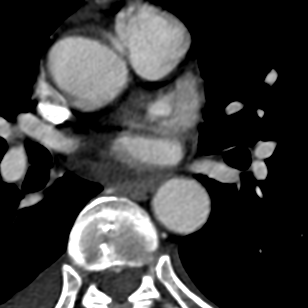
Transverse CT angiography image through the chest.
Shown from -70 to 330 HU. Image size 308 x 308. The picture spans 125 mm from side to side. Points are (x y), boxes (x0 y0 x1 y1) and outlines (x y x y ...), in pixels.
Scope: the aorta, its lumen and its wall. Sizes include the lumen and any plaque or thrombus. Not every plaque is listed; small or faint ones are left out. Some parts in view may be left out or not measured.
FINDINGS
Proximal ascending aorta outline (79 37 107 37 124 51 125 80 110 99 99 102 79 99 55 80 51 69 52 49 61 40): single lumen, without aneurysm or stenosis, measuring 32 by 27 mm.
Descending thoracic aorta outline (170 180 192 180 206 195 208 212 191 231 171 229 156 214 154 198 158 190): not aneurysmal, dissected or narrowed, about 22 mm across. Patent lumen: about 200 HU.
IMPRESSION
No aneurysm, dissection or stenosis here.